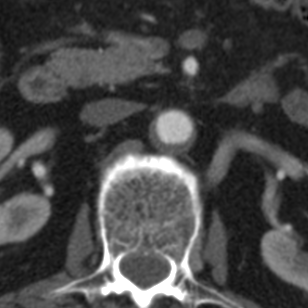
Transverse CT angiography image through the abdomen.
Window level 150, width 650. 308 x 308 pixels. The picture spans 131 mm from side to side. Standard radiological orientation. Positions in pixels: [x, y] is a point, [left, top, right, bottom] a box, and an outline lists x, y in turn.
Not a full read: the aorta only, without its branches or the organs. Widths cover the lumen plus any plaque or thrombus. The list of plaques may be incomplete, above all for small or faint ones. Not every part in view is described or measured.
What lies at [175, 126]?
Patent lumen of the abdominal aorta.
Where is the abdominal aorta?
Outline [169, 112, 183, 114, 191, 124, 189, 140, 178, 149, 162, 148, 152, 138, 154, 122].
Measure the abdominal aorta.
Diameter about 17 mm.
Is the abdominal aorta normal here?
Not aneurysmal, dissected or narrowed.
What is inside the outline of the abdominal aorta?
Patent lumen: [175, 126], about 290 HU. Non-calcified wall material: [166, 145], along the right posterior wall.